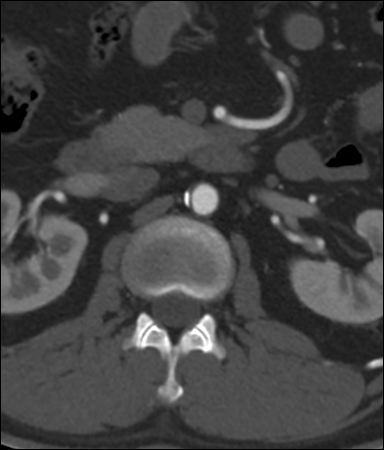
CT angiogram of the abdomen, axial slice.
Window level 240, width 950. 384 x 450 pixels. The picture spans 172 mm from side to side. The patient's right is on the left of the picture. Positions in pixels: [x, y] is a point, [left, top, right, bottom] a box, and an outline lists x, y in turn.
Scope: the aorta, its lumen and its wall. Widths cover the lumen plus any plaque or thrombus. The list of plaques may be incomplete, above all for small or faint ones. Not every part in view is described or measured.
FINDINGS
Abdominal aorta outline [197, 180, 206, 180, 216, 192, 216, 206, 206, 215, 191, 212, 183, 203, 183, 192]: not aneurysmal, dissected or narrowed, measuring 16 by 15 mm. Contrast-filled lumen: [204, 199], about 450 HU. Calcified plaque: [186, 198], on the right side.
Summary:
No aneurysm, dissection or stenosis here. Atherosclerosis, with aortic wall calcification.